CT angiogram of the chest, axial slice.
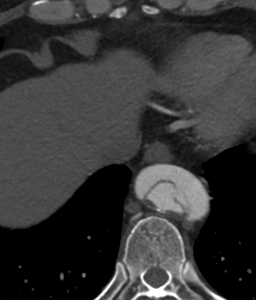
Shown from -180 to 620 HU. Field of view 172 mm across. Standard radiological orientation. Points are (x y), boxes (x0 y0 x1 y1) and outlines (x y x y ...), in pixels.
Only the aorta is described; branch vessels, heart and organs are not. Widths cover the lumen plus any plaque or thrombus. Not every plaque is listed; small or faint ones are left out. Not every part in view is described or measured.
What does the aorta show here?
Descending thoracic aorta: (136 165 207 219)
- finding: dissection, with two lumens
- size: about 33 mm wide, cut at a slant
- true lumen: outline (160 183 172 184 172 187 175 189 173 192 173 201 180 205 182 209 181 212 179 208 178 211 157 208 153 201 147 198 151 190), on the right posterior side, about 320 HU
- false lumen: (191 195), on the left side, near 310 HU
- non-calcified wall material: outline (145 194 146 198 152 201 155 207 151 208 142 201), on the right posterior side; outline (187 208 189 211 182 216 171 217 167 215 168 210 181 213), on the posterior side